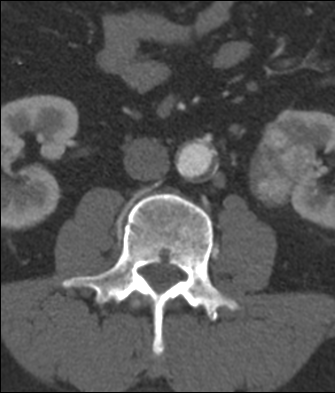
Axial CT angiography image of the abdomen.
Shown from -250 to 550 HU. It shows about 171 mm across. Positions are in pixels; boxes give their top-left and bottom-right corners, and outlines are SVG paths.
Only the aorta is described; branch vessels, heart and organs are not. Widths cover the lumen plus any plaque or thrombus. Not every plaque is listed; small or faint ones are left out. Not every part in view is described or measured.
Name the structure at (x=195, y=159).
Patent lumen of the abdominal aorta.
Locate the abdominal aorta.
x1=176 y1=140 x2=218 y2=182.
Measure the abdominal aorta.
23 x 22 mm.
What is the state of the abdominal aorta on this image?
No aneurysm, dissection or stenosis.
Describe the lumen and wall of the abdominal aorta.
Patent lumen: outline M194 143L203 144L213 154L210 157V163L202 173L188 176L178 169L181 166L179 155L182 149Z, about 310 HU. Non-calcified plaque or thrombus: outline M214 154L218 155V165L211 177L200 182L186 181L181 177L182 175L193 177L202 174L211 163V157Z, on the left posterior side, about 40 HU.